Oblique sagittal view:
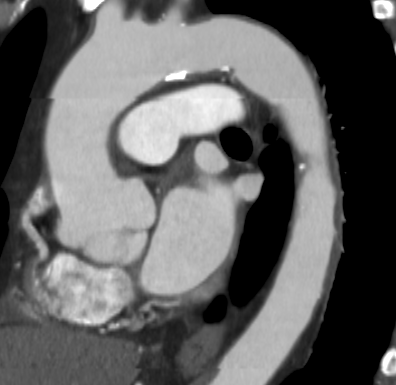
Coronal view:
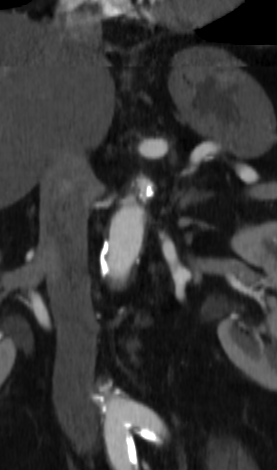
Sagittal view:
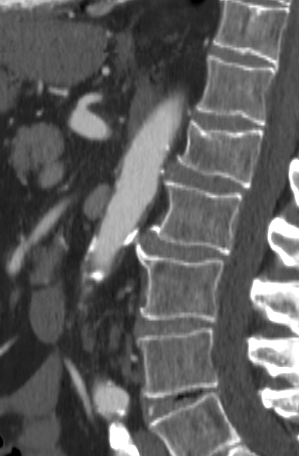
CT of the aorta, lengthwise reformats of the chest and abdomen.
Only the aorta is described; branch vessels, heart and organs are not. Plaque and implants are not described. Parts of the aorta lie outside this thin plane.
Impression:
Arterial phase. The aortic blood measures about 380 HU. Aorta of a patient over 70, with age-related change at most.